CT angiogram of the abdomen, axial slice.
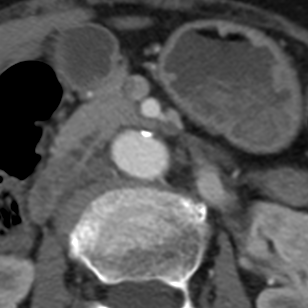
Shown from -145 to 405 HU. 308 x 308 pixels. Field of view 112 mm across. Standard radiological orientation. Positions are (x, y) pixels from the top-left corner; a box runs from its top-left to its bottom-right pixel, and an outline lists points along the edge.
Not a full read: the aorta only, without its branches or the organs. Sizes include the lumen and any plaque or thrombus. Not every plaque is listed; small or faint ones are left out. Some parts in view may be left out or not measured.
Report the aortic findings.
Abdominal aorta (115, 132)-(165, 178): no aneurysm, dissection or stenosis, short axis about 16 mm (oblique cut). Wall calcification: (146, 134), on the anterior side.